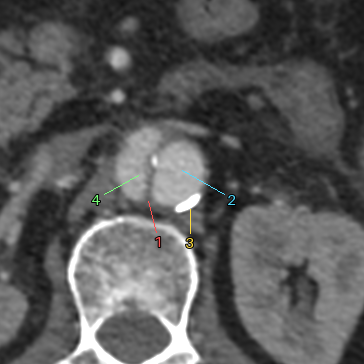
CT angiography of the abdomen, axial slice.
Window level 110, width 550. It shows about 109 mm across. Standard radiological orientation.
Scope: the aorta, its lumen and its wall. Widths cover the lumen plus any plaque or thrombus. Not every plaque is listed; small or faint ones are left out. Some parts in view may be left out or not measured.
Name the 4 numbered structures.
1. Non-calcified plaque or thrombus in the abdominal aorta.
2. True lumen of the abdominal aorta.
3. Wall calcification in the abdominal aorta.
4. False lumen of the abdominal aorta.
Dissection of the abdominal aorta. Aortic wall calcification.